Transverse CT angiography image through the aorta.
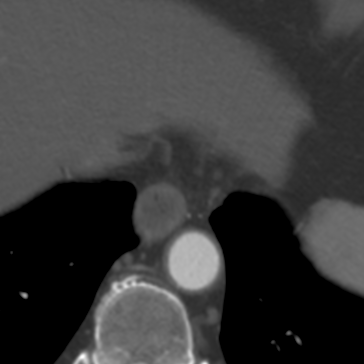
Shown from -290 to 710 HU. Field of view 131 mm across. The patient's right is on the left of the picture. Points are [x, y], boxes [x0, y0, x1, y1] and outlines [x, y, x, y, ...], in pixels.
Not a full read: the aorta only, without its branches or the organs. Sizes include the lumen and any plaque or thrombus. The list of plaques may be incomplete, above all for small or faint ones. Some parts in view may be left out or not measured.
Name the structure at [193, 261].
Contrast-filled lumen of the aorta.
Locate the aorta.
[170, 234, 217, 287].
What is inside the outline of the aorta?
Contrast-filled lumen: near 410 HU.
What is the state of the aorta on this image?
Not aneurysmal, dissected or narrowed.
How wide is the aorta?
Diameter about 19 mm.